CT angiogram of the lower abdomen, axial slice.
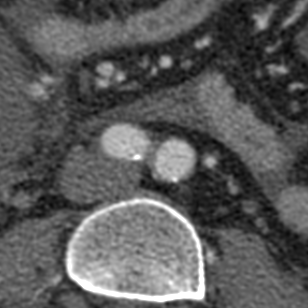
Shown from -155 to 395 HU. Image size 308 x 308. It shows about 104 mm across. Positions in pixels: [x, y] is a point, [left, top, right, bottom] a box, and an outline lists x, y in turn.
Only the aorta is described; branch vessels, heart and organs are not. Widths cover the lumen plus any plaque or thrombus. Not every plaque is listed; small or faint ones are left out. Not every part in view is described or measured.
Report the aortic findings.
[{"segment": "left iliac artery", "location": "[170, 165]", "finding": "no dissection or stenosis seen"}]